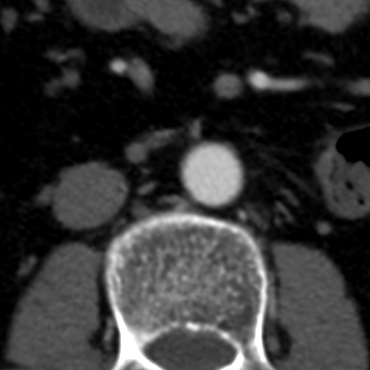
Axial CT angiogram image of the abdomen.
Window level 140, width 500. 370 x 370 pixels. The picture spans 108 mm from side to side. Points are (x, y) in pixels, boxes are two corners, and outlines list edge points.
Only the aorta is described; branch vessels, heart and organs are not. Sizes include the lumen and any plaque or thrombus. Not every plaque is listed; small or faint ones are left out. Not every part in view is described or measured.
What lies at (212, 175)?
Patent lumen of the abdominal aorta.
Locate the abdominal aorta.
Outline (208, 146) (224, 148) (238, 169) (236, 191) (222, 202) (200, 200) (186, 183) (186, 163) (199, 148).
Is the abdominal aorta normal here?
No aneurysm, dissection or stenosis.
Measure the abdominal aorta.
About 16 mm across.
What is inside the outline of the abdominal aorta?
Patent lumen: about 260 HU.